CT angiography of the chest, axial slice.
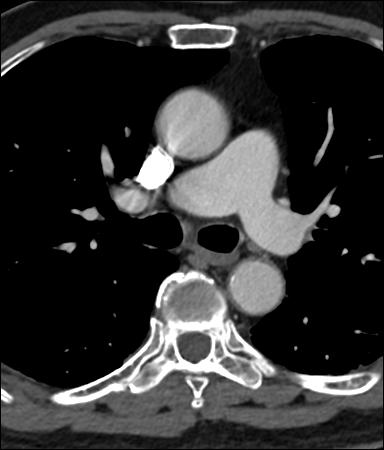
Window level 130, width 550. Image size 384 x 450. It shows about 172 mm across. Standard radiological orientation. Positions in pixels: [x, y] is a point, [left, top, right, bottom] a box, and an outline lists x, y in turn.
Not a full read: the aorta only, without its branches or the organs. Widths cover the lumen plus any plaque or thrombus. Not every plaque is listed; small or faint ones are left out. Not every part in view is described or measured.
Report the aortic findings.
Ascending aorta: outline [187, 92, 197, 92, 212, 99, 228, 117, 227, 131, 219, 145, 201, 155, 172, 153, 158, 139, 159, 108, 165, 102]
- finding: not aneurysmal, dissected or narrowed
- size: diameter about 30 mm
- non-calcified wall material: [161, 137], on the right side
Descending thoracic aorta: outline [248, 255, 263, 255, 269, 258, 284, 279, 282, 299, 258, 314, 243, 314, 235, 309, 228, 294, 228, 270, 240, 258]
- finding: single lumen, without aneurysm or stenosis
- size: diameter about 26 mm
- contrast-filled lumen: [256, 286]
- non-calcified wall material: [236, 306], on the right posterior side; outline [248, 255, 263, 255, 275, 264, 275, 268, 257, 260, 243, 263, 234, 273, 228, 273, 234, 263], on the anterior side
- wall calcification: [232, 278], on the right side